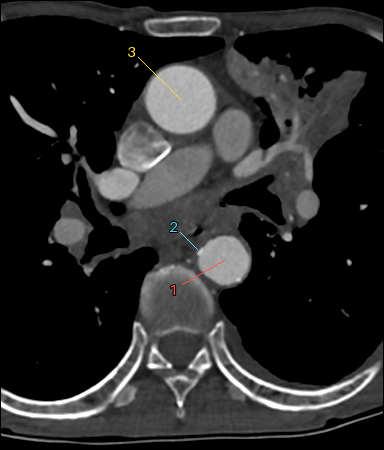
CT angiography of the chest, axial slice.
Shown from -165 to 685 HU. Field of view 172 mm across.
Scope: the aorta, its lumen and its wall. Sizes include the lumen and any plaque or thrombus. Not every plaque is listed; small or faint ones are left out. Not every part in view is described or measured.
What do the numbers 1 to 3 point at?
1. Patent lumen of the descending aorta.
2. Wall calcification in the descending aorta.
3. Patent lumen of the ascending aorta.
No aneurysm, dissection or stenosis here. Atherosclerosis, with calcified plaque.